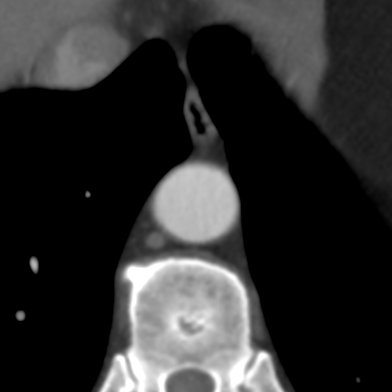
Transverse CT angiography image through the chest.
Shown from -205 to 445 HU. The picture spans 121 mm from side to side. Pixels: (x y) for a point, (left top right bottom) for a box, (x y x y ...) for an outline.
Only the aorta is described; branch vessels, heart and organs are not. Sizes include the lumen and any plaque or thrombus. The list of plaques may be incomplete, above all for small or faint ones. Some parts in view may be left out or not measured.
Aorta:
Descending thoracic aorta outline (188 163 218 168 235 192 235 219 216 238 178 238 154 214 154 197 161 183): single lumen, without aneurysm or stenosis, 26 x 24 mm.
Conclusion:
No aneurysm, dissection or stenosis here.